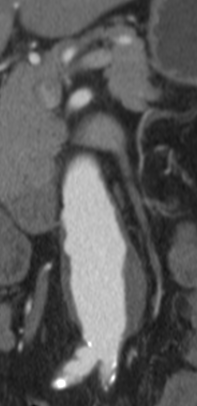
CT angiogram of the abdomen, coronal view.
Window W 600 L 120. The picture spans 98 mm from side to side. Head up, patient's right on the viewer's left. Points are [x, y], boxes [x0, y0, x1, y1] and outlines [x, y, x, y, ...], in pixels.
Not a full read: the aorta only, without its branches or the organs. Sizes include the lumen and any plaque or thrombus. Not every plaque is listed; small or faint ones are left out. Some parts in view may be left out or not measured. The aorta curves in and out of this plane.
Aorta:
Abdominal aorta [63, 158, 105, 193]: single lumen, without aneurysm or stenosis, only partly in this plane.
Abdominal aorta [57, 192, 146, 361]: aneurysm, greatest width here about 40 mm. Lumen: outline [75, 192, 105, 192, 113, 208, 118, 231, 125, 244, 125, 255, 121, 268, 125, 326, 118, 342, 114, 361, 77, 360, 76, 352, 86, 346, 91, 348, 92, 342, 83, 337, 83, 326, 71, 289, 71, 256, 64, 248, 67, 237, 67, 230, 63, 223, 64, 195]. Non-calcified wall material: outline [60, 222, 66, 230, 63, 242, 60, 240, 57, 228]; outline [63, 252, 70, 256, 70, 289, 76, 314, 71, 312, 67, 305, 67, 298, 62, 293, 64, 288, 60, 273, 63, 271]; outline [115, 209, 120, 212, 118, 216, 124, 221, 126, 236, 138, 254, 137, 259, 143, 271, 142, 278, 145, 280, 146, 290, 138, 325, 127, 337, 122, 336, 126, 326, 124, 279, 122, 277, 126, 244, 115, 219]. Wall calcification: [89, 343].
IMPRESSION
Aneurysm of the abdominal aorta. Calcified plaque and non-calcified plaque or thrombus.